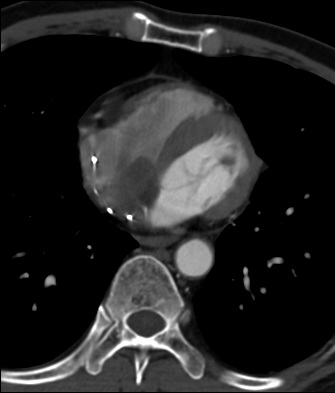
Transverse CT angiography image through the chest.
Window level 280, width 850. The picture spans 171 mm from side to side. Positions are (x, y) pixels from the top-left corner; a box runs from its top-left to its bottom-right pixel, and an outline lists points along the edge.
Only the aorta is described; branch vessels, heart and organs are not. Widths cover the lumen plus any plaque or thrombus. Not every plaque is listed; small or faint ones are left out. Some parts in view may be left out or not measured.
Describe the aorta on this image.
[{"segment": "descending thoracic aorta", "location": "outline (193, 238) (206, 242) (213, 255) (210, 267) (201, 275) (182, 274) (176, 265) (177, 249) (184, 242)", "finding": "not aneurysmal, dissected or narrowed", "size": "about 20 mm across", "lumen": "about 400 HU"}]